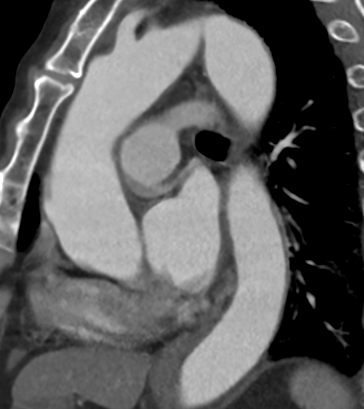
Oblique sagittal (candy-cane) CT angiogram reformat of the thoracic aorta.
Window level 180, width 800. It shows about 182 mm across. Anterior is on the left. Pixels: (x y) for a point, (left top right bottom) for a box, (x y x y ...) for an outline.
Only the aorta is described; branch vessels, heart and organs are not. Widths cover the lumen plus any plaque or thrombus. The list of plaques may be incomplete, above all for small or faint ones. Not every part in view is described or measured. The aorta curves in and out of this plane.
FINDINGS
Aorta from the ascending part to the descending thoracic part outline (214 15 251 30 266 51 273 89 264 114 256 125 237 115 208 75 200 38 182 71 113 141 111 158 141 247 62 247 44 209 46 184 62 125 90 63 154 26 166 30): slightly wide in the ascending part (borderline), with no dissection or stenosis, greatest width here about 39 mm.
Aorta from the descending thoracic part to the diaphragm outline (241 166 253 170 253 177 267 196 281 238 285 263 281 305 272 335 257 361 214 398 186 406 177 389 181 384 181 368 223 318 238 286 227 202 230 181): single lumen, without aneurysm or stenosis, up to about 26 mm wide on this picture.
IMPRESSION
Borderline calibre of the ascending aorta.